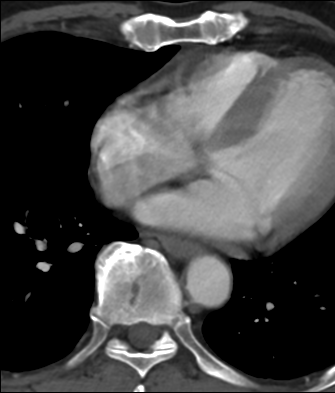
CT angiography of the chest, axial slice.
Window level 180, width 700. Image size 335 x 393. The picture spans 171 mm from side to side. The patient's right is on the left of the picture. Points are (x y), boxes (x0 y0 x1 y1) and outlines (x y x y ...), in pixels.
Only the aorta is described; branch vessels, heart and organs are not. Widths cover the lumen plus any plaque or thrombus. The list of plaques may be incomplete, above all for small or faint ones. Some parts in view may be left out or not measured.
Aorta:
Descending thoracic aorta outline (205 255 215 257 222 262 230 274 227 296 216 306 206 306 197 302 185 293 181 285 181 274 185 266 194 258): single lumen, without aneurysm or stenosis, diameter about 26 mm. Patent lumen: near 290 HU. Non-calcified wall material: outline (185 266 188 267 186 283 182 287 181 274), on the right side.
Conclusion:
No aneurysm, dissection or stenosis here. Atherosclerosis, with non-calcified plaque or thrombus.